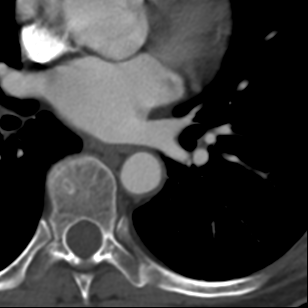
CT angiography of the chest, axial slice.
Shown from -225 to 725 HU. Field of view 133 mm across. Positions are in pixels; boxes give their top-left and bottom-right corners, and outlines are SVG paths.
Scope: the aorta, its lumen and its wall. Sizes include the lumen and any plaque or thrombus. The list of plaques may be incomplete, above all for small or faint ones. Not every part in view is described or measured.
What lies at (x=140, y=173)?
Patent lumen of the descending aorta.
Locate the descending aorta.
x1=123 y1=154 x2=161 y2=193.
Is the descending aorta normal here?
No aneurysm, dissection or stenosis.
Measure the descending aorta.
Measuring 18 by 17 mm.
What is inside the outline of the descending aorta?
Patent lumen: about 350 HU.